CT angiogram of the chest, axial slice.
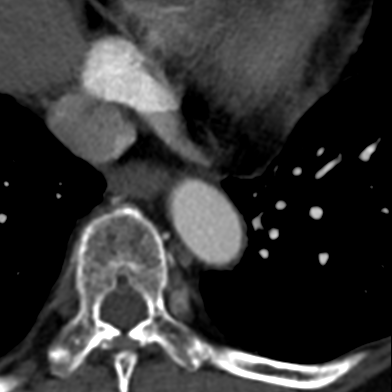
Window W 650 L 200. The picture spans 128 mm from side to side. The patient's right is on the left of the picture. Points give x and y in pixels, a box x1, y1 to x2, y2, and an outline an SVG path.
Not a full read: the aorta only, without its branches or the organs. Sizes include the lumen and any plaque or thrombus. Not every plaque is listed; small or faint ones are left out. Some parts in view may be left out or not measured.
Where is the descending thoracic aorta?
x1=174 y1=183 x2=239 y2=260.
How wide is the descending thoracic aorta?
About 18 mm wide, cut at a slant.
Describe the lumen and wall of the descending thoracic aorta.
Lumen: near 290 HU.
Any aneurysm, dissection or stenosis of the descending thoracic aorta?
No aneurysm, dissection or stenosis.